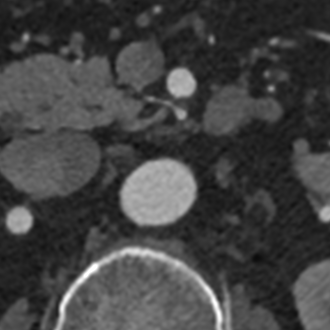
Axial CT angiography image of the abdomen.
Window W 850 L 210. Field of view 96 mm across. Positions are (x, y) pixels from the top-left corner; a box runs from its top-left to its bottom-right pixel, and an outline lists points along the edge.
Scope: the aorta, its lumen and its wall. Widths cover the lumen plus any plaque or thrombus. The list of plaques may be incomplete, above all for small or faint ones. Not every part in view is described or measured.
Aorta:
Abdominal aorta outline (154, 161) (172, 161) (182, 166) (193, 182) (193, 197) (189, 206) (172, 220) (137, 222) (125, 210) (123, 187) (135, 170): not aneurysmal, dissected or narrowed, about 18 mm wide, cut at a slant. Contrast-filled lumen: about 330 HU.
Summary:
No aneurysm, dissection or stenosis here.